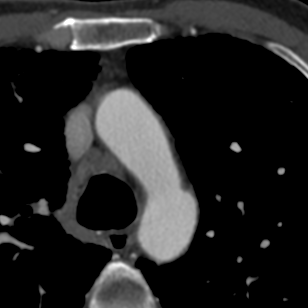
CT angiography of the upper chest, axial slice.
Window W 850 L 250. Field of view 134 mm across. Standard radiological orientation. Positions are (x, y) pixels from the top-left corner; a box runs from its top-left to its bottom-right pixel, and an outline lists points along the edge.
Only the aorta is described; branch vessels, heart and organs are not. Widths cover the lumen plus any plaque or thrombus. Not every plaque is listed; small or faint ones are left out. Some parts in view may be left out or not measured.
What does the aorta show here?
Aortic arch: outline (114, 90) (130, 90) (135, 93) (157, 118) (178, 171) (180, 187) (192, 196) (195, 218) (192, 233) (186, 247) (170, 260) (157, 260) (141, 246) (138, 230) (147, 204) (147, 192) (139, 179) (105, 144) (96, 130) (96, 111) (101, 99)
- finding: normal
- size: seen along its length, about 24 mm in width